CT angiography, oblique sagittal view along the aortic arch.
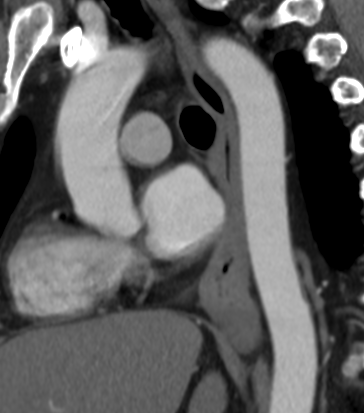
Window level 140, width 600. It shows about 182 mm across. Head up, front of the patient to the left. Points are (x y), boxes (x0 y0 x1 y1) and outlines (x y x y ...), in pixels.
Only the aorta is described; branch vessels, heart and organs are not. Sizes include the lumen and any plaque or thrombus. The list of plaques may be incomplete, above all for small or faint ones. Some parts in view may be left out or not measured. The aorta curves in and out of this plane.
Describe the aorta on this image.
Ascending aorta (57 48 144 207): single lumen, without aneurysm or stenosis, up to about 30 mm wide on this picture.
Aorta from the descending thoracic part to the diaphragm outline (219 38 242 46 256 58 272 81 278 97 283 126 284 193 290 254 298 277 300 294 309 311 315 348 315 376 309 412 270 412 276 359 269 320 248 247 243 205 238 112 230 90 205 59 205 47 210 41): single lumen, without aneurysm or stenosis, greatest width here about 22 mm.